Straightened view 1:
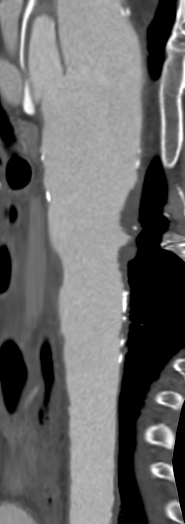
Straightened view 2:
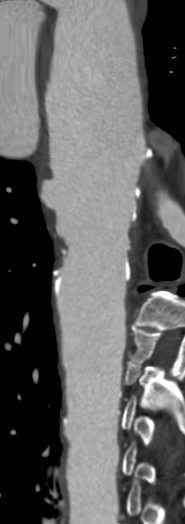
CT angiogram: the aorta straightened along its center line, two perpendicular views.
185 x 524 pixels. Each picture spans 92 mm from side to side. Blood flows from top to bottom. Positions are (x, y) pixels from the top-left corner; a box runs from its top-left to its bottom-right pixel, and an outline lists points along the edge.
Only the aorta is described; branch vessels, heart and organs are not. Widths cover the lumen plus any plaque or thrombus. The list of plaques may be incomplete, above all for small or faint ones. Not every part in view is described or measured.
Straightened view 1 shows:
Aorta from the ascending part to the arch (25, 0)-(145, 371): aneurysmal dilatation, up to about 55 mm wide on this picture. Non-calcified wall material: (42, 173); outline (139, 166) (143, 181) (137, 190) (139, 194) (136, 203) (138, 213) (135, 215) (137, 222) (130, 225) (135, 234) (130, 239) (131, 250) (125, 257) (125, 264) (120, 272) (117, 251) (130, 237) (119, 225) (119, 213) (129, 190) (137, 183). Calcified plaque: (48, 196); (120, 358); (124, 304); (124, 318).
Descending aorta (61, 360)-(119, 523): not aneurysmal, dissected or narrowed, up to about 23 mm wide on this picture. Non-calcified wall material: (68, 448); outline (114, 501) (118, 503) (115, 523) (109, 523).
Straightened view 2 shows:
Aorta from the ascending part to the arch (38, 0)-(153, 376): aneurysm, greatest width here about 50 mm. Non-calcified wall material: (46, 173); (133, 240). Calcified plaque: (57, 283); (127, 271); (137, 192).
Descending aorta (60, 354)-(121, 523): single lumen, without aneurysm or stenosis, greatest width here about 26 mm. Non-calcified wall material: (65, 444).
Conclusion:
Aneurysm of the ascending aorta and aortic arch. Calcified plaque and non-calcified plaque or thrombus.